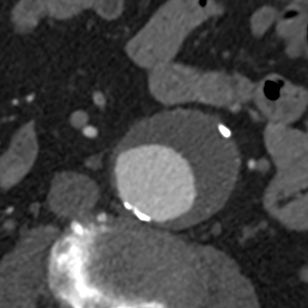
CT angiogram of the abdomen, axial slice.
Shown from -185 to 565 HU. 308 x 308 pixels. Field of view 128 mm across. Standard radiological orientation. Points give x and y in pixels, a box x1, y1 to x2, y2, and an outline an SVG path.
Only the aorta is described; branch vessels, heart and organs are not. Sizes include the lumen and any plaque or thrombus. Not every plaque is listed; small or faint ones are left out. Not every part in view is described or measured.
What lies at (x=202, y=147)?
Non-calcified wall material in the abdominal aorta.
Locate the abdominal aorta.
x1=110 y1=108 x2=237 y2=225.
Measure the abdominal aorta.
About 51 mm across.
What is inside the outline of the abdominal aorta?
Contrast-filled lumen: outline M143 145L166 147L185 160L193 178L195 193L186 211L168 219L156 220L134 202L120 196L115 171L118 157Z, on the right posterior side. Non-calcified wall material: (x=202, y=147), along the left anterior wall, about 40 HU. Wall calcification: (x=143, y=217), on the right posterior side; (x=225, y=132), along the left anterior wall.
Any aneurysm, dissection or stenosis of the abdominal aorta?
Aneurysm.